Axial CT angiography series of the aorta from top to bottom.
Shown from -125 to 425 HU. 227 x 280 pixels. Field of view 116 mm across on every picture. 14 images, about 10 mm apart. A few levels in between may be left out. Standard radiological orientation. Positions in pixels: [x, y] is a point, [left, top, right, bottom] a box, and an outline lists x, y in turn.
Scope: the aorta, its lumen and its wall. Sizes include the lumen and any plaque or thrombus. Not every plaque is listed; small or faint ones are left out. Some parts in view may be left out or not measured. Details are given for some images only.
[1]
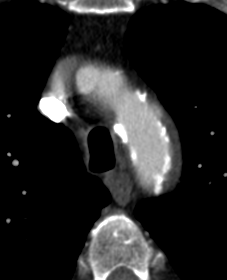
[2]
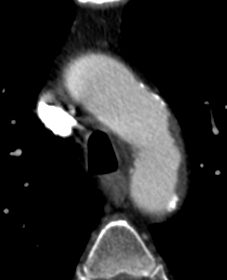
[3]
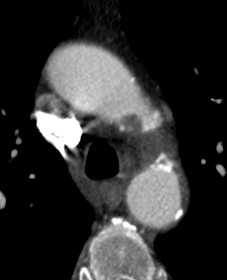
Image 1. Aortic arch outline [89, 67, 121, 71, 132, 75, 145, 91, 155, 97, 169, 117, 177, 135, 180, 163, 179, 178, 170, 190, 163, 194, 148, 194, 135, 183, 129, 150, 113, 130, 113, 117, 105, 111, 96, 92, 85, 91, 83, 88, 85, 74]: single lumen, without aneurysm or stenosis, seen along its length, about 26 mm in width. Contrast-filled lumen: [142, 129]. Non-calcified plaque or thrombus: [130, 82]; [171, 179]. Calcified plaque: [116, 128]; [142, 97]; [160, 179].
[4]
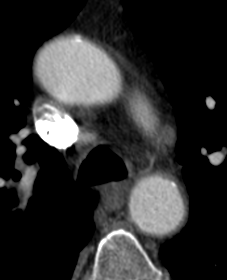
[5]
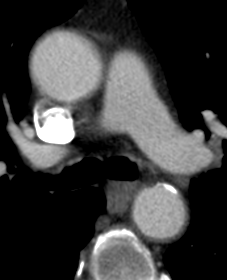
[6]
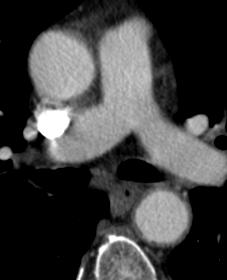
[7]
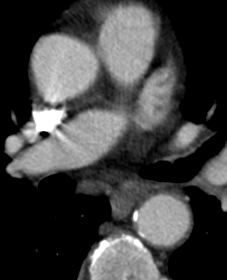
Image 7. Ascending aorta [33, 35, 98, 101]: single lumen, without aneurysm or stenosis, measuring 34 by 33 mm. Descending thoracic aorta [133, 196, 187, 244]: not aneurysmal, dissected or narrowed, 28 x 25 mm. Calcified plaque: [135, 216], along the right wall; [142, 234], on the right posterior side.
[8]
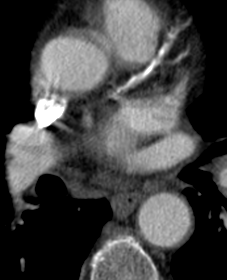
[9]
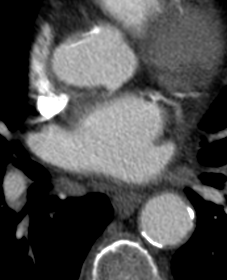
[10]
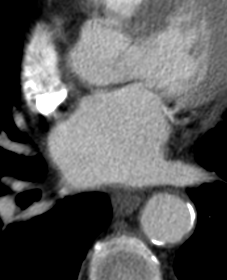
Image 9. Descending thoracic aorta [139, 195, 194, 246]: single lumen, without aneurysm or stenosis, about 27 mm across. Calcified plaque: [150, 240], on the right posterior side; [191, 213], on the left side.
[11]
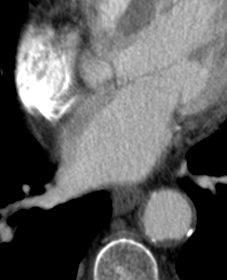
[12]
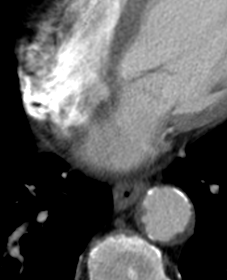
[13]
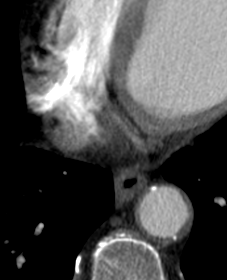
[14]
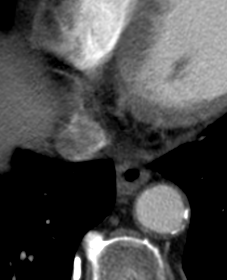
Image 14. Descending thoracic aorta [137, 183, 188, 236]: not aneurysmal, dissected or narrowed, diameter about 27 mm. Contrast-filled lumen: [165, 209]. Non-calcified plaque or thrombus: [177, 190], on the left anterior side. Calcified plaque: [185, 215], on the left posterior side.
IMPRESSION
Mild dilatation of the descending thoracic aorta, seen on image 3. Borderline calibre of the ascending aorta, seen on image 5. No dissection or stenosis on these images. Atherosclerosis, with calcified plaque and non-calcified plaque or thrombus.